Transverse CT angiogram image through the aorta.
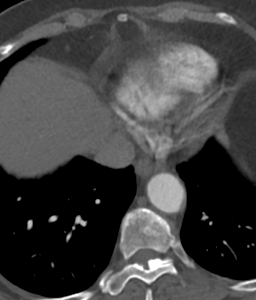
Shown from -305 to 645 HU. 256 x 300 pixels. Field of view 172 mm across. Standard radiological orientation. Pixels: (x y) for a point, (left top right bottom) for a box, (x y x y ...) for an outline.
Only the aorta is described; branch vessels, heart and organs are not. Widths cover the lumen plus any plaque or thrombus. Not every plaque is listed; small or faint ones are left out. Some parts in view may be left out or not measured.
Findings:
Aorta (148 173 185 212): no aneurysm, dissection or stenosis, short axis about 23 mm (oblique cut). Patent lumen: about 360 HU.
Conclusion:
No aneurysm, dissection or stenosis here.